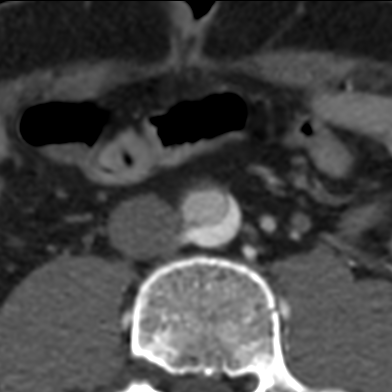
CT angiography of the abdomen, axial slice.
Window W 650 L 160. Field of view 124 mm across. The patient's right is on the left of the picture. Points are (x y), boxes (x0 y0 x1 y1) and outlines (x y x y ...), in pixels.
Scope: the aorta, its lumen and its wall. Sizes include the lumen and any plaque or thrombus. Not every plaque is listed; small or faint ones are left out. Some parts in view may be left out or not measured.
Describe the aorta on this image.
Abdominal aorta: outline (196 182 218 186 239 209 239 227 218 246 200 246 183 237 185 222 179 212 179 199)
- finding: dissected, with a true and a false lumen
- size: measuring 22 by 19 mm
- true lumen: outline (209 190 229 198 224 215 203 227 197 221 187 222 183 216 185 199 192 192), on the anterior side, about 210 HU
- false lumen: (216 234), on the left posterior side, about 320 HU
- non-calcified plaque or thrombus: outline (196 182 209 182 212 188 184 196 183 191), on the anterior side, near 40 HU